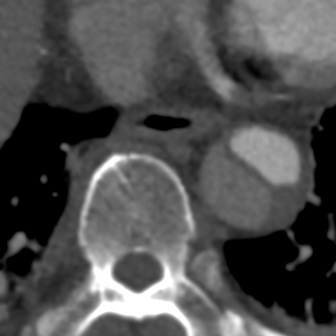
Transverse CT angiography image through the chest.
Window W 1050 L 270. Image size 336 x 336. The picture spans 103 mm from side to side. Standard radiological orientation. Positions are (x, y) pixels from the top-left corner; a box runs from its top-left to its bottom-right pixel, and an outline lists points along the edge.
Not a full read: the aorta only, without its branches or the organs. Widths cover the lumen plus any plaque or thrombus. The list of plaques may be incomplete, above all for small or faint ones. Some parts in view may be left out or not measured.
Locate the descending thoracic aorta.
(202, 124)-(310, 230).
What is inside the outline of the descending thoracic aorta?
True lumen: outline (253, 124) (277, 130) (295, 144) (301, 171) (292, 186) (270, 186) (230, 151) (228, 137) (232, 131), on the left anterior side, about 390 HU. False lumen: outline (217, 142) (230, 163) (270, 194) (298, 192) (309, 184) (304, 205) (286, 223) (270, 230) (244, 230) (228, 223) (206, 201) (202, 188) (204, 163), on the right posterior side, about 150 HU. Non-calcified wall material: (304, 166), on the left side, near 30 HU.
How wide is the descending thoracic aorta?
34 x 33 mm.
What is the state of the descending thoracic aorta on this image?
Dissected, with a true and a false lumen.